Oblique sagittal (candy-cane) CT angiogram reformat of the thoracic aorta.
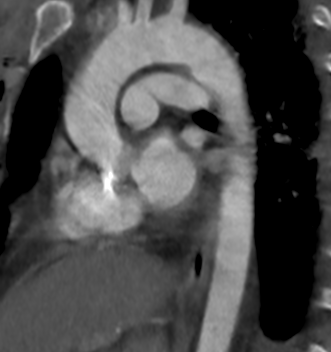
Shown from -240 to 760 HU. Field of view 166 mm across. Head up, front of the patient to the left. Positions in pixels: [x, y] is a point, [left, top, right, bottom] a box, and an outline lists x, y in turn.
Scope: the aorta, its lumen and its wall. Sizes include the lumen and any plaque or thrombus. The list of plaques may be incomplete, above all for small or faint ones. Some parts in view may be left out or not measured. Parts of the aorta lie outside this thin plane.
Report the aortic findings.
Aorta from the ascending part to the descending thoracic part outline [171, 10, 182, 10, 182, 22, 211, 35, 232, 60, 240, 78, 244, 141, 224, 116, 219, 95, 180, 62, 144, 64, 119, 85, 113, 119, 120, 139, 72, 139, 68, 98, 118, 15, 156, 20]: unremarkable, up to about 25 mm wide on this picture.
Aorta from the descending thoracic part to the diaphragm outline [238, 154, 246, 158, 248, 178, 251, 181, 249, 193, 251, 196, 251, 231, 242, 291, 236, 305, 225, 351, 198, 351, 210, 291, 217, 269, 218, 228, 223, 206, 221, 195, 233, 175, 231, 158]: normal, up to about 16 mm wide on this picture.